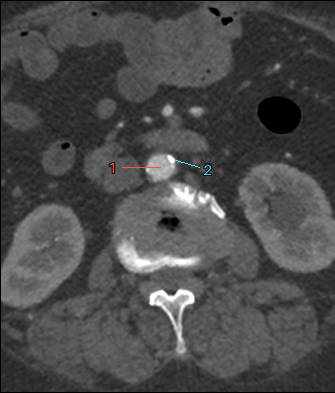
CT angiogram of the abdomen, axial slice.
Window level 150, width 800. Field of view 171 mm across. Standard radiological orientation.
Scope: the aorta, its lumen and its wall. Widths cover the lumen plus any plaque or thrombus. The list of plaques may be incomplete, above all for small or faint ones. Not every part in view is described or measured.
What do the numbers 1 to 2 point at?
1. Lumen of the abdominal aorta.
2. Wall calcification in the abdominal aorta.
No aneurysm, dissection or stenosis here. Atherosclerosis, with calcified plaque.